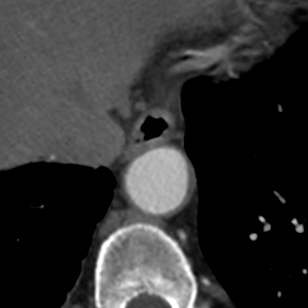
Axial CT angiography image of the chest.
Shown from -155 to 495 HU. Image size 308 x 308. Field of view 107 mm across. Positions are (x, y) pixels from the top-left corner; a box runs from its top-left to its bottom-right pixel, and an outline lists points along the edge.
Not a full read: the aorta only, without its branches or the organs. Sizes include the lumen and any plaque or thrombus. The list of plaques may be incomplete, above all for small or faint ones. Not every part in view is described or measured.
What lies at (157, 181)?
Lumen of the descending thoracic aorta.
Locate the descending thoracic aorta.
(126, 149)-(194, 213).
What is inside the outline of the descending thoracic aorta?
Lumen: about 300 HU.
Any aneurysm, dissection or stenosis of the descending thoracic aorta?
Single lumen, without aneurysm or stenosis.
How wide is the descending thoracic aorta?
24 x 22 mm.